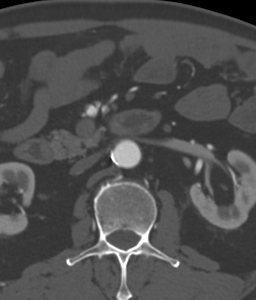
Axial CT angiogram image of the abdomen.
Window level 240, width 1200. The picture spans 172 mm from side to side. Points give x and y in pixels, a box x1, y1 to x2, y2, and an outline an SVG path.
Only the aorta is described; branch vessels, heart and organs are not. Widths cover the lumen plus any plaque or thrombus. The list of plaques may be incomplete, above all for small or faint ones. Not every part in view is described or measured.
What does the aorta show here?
[{"segment": "abdominal aorta", "location": "x1=115 y1=140 x2=140 y2=167", "finding": "single lumen, without aneurysm or stenosis", "size": "20 x 17 mm"}]